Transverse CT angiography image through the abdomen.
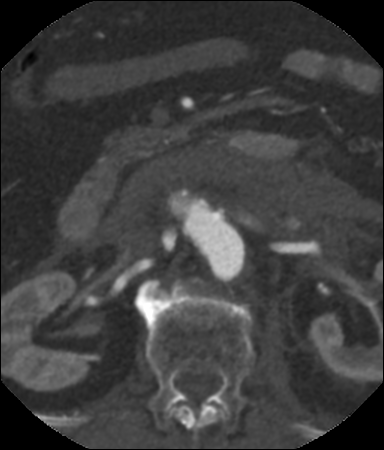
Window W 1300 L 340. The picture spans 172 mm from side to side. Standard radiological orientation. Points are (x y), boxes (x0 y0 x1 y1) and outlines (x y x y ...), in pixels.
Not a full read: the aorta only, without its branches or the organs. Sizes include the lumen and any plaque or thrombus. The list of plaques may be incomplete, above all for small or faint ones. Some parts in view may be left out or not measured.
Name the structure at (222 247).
Patent lumen of the abdominal aorta.
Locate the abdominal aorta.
Outline (180 192 200 198 212 209 219 210 240 235 249 253 249 269 242 281 229 282 219 279 195 243 187 237 177 237 174 234 174 228 180 218 173 209 173 198).
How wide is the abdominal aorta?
Cut lengthwise, about 18 mm wide.
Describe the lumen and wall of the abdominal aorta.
Patent lumen: outline (178 196 182 198 182 207 189 211 196 209 197 218 201 222 210 221 213 224 227 219 240 235 245 254 242 269 232 279 219 279 191 236 186 233 185 217 173 209 173 198), about 650 HU. Non-calcified plaque or thrombus: outline (246 254 249 254 248 272 242 281 233 282 243 269). Calcified plaque: (216 216).
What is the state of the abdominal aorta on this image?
Not aneurysmal, dissected or narrowed.